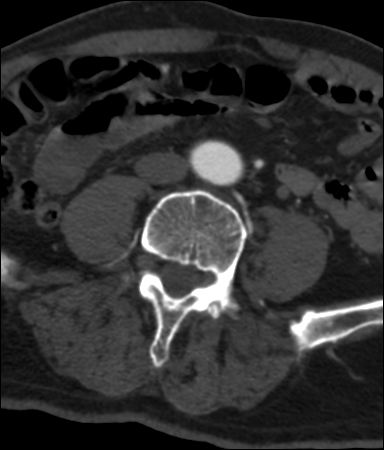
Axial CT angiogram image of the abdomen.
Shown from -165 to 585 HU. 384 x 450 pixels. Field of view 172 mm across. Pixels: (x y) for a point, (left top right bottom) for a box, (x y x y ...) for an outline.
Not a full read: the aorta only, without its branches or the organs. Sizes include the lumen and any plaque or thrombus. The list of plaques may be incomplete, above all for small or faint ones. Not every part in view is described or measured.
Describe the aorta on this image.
Abdominal aorta: (192 143 240 183)
- finding: no aneurysm, dissection or stenosis
- size: about 18 mm wide, cut at a slant